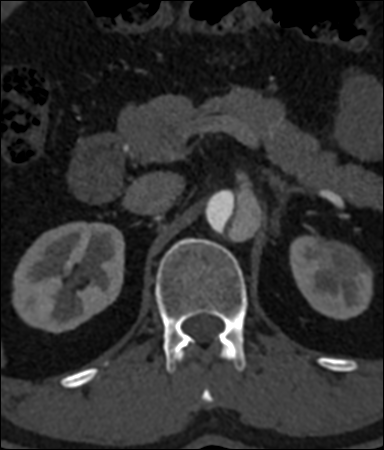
CT angiography of the aorta, axial slice.
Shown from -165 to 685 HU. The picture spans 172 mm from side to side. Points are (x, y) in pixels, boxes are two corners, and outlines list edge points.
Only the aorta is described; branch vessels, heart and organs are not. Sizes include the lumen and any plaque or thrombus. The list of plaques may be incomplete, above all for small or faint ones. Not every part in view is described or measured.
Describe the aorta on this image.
Aorta (206, 189)-(260, 239): dissected, with a true and a false lumen, about 24 mm across. True lumen: outline (220, 191) (230, 191) (233, 194) (233, 209) (221, 233) (212, 227) (206, 215) (209, 199), along the right wall, near 430 HU. False lumen: outline (243, 189) (251, 194) (260, 210) (259, 214) (254, 215) (258, 217) (258, 226) (245, 239) (233, 239) (230, 229) (236, 225) (239, 208) (237, 195), on the left side, about 220 HU.